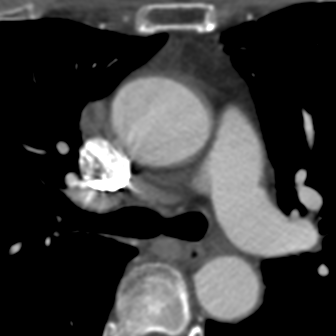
Axial CT angiogram image of the chest.
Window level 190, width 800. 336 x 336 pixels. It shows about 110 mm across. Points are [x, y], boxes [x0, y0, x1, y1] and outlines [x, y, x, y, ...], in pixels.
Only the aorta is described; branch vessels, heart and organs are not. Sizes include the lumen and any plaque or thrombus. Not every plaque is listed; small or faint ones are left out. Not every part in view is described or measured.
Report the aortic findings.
Ascending aorta [113, 79, 208, 165]: not aneurysmal, dissected or narrowed, 32 x 27 mm. Patent lumen: about 330 HU.
Descending aorta [196, 258, 257, 316]: not aneurysmal, dissected or narrowed, 21 x 19 mm.